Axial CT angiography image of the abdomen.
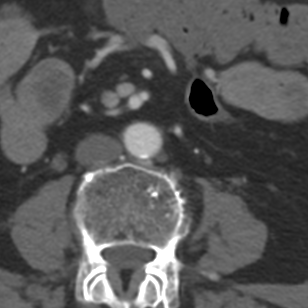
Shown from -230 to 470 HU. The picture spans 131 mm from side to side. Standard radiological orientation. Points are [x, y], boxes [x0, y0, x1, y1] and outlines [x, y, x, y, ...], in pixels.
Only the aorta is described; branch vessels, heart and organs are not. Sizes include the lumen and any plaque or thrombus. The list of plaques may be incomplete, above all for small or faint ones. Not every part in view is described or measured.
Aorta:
Abdominal aorta [123, 123, 160, 155]: no aneurysm, dissection or stenosis, measuring 17 by 14 mm.
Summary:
No aneurysm, dissection or stenosis here.